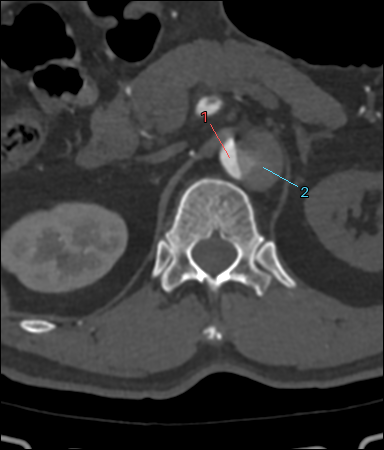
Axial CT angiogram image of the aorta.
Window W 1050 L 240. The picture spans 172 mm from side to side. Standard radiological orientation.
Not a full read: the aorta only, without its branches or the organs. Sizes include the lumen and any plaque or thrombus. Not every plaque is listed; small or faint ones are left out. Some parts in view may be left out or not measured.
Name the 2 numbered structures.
1. True lumen of the aorta.
2. False lumen of the aorta.
Dissection of the aorta.